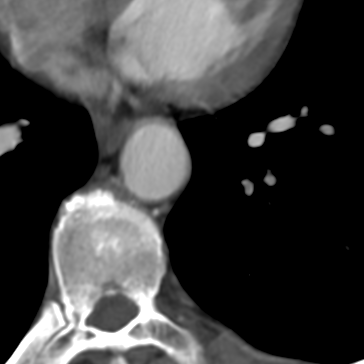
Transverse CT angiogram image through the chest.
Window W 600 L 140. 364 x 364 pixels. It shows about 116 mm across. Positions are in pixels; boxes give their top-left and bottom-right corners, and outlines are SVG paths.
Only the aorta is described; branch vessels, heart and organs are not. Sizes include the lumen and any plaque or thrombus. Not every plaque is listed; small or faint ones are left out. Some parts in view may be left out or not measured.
Findings:
Descending aorta x1=124 y1=125 x2=184 y2=197: no aneurysm, dissection or stenosis, measuring 24 by 19 mm. Contrast-filled lumen: about 240 HU.
Conclusion:
No aneurysm, dissection or stenosis here.